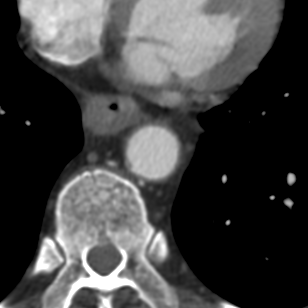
Axial CT angiogram image of the chest.
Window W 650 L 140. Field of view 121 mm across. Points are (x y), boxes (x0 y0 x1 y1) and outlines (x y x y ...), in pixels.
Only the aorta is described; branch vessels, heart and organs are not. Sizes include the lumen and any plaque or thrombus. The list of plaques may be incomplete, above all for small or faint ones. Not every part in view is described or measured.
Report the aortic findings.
Descending aorta (122 121 181 183): not aneurysmal, dissected or narrowed, 25 x 24 mm.